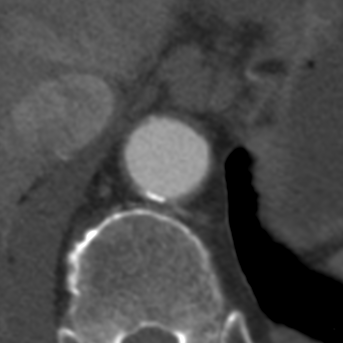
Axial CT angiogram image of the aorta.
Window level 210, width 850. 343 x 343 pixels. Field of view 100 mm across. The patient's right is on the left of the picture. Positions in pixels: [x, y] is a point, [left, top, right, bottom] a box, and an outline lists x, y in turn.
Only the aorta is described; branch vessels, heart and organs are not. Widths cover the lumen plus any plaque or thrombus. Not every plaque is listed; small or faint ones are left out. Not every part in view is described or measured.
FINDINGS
Aorta [124, 116, 208, 202]: not aneurysmal, dissected or narrowed, about 25 mm across. Calcified plaque: [153, 196], on the posterior side.
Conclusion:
No aneurysm, dissection or stenosis here. Atherosclerosis, with calcified plaque.